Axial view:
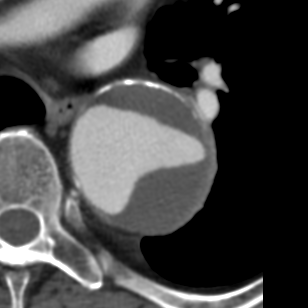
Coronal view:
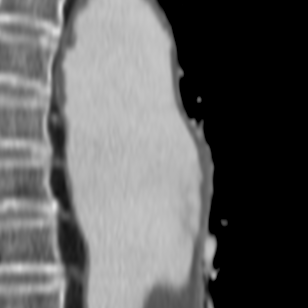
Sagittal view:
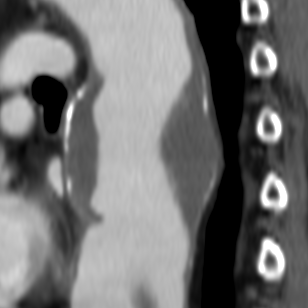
CT angiography close-ups of the aorta: axial, coronal and sagittal.
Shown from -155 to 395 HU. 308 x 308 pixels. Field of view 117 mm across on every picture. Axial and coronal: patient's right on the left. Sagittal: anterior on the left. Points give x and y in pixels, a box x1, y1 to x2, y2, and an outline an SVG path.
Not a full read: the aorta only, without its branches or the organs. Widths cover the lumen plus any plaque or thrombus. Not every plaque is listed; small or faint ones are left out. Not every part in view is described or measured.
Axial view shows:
Descending thoracic aorta x1=70 y1=79 x2=215 y2=230: aneurysmal dilatation, measuring 58 by 55 mm. Patent lumen: outline M101 106L146 116L158 125L193 137L203 148V157L191 163L158 166L144 171L134 181L123 207L118 212H107L77 187L71 158V140L77 121L89 109Z, on the right side. Non-calcified plaque or thrombus: outline M132 84L165 91L189 104L190 115L196 120L204 118L215 143V171L203 199L185 217L156 230L117 226L90 207L92 203L107 213H118L144 172L191 164L204 157V148L193 136L146 115L94 105L109 91Z, on the left side, near 30 HU. Calcified plaque: (x=128, y=82), along the anterior wall.
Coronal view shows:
Descending thoracic aorta x1=54 y1=0 x2=216 y2=307: aneurysmal, up to about 53 mm wide on this picture. Non-calcified plaque or thrombus: (x=171, y=297); (x=205, y=189).
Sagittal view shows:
Descending thoracic aorta x1=55 y1=0 x2=215 y2=307: aneurysm, up to about 55 mm wide on this picture. Patent lumen: (x=143, y=77). Non-calcified plaque or thrombus: (x=84, y=154); (x=187, y=147). Calcified plaque: (x=69, y=113).
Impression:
Aneurysm of the descending thoracic aorta. Calcified and non-calcified wall material.